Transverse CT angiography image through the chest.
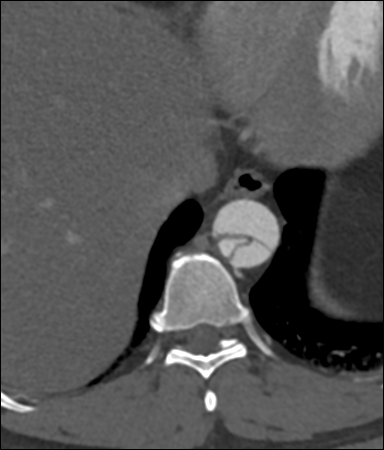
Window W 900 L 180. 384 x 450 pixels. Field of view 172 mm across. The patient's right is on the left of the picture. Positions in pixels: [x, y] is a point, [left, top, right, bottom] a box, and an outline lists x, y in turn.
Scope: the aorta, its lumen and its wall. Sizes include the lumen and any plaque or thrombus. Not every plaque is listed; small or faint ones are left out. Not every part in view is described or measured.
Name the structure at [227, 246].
True lumen of the descending thoracic aorta.
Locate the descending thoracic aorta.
Outline [234, 201, 252, 201, 260, 204, 275, 219, 278, 228, 276, 244, 260, 263, 234, 266, 221, 251, 215, 235, 215, 220, 219, 212].
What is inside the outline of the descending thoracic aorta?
True lumen: outline [225, 239, 237, 240, 229, 255, 225, 255, 219, 246], on the right posterior side. False lumen: [246, 218], nearly circumferential, near 340 HU.
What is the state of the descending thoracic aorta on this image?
Dissected, with a true and a false lumen.
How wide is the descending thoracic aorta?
Diameter about 29 mm.